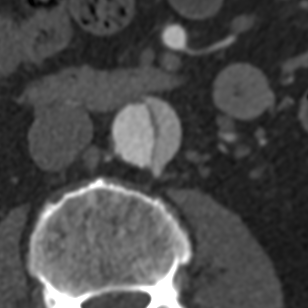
Axial CT angiography image of the abdomen.
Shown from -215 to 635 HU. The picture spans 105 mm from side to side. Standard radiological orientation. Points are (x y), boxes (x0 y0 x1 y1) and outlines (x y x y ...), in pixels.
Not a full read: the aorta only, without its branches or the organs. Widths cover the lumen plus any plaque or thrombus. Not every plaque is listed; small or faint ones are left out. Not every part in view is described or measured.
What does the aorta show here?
Abdominal aorta (112 100 178 166): dissection, 24 x 23 mm. True lumen: (133 131), on the right side. False lumen: (169 138), on the left side, near 220 HU.